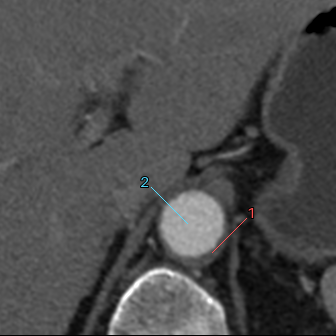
CT angiography of the aorta, axial slice.
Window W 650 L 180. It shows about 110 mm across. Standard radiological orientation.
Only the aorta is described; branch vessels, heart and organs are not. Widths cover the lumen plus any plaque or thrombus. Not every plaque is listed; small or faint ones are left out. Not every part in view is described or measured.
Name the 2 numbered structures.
1. Non-calcified plaque or thrombus in the aorta.
2. Contrast-filled lumen of the aorta.
No aneurysm, dissection or stenosis here. Atherosclerosis, with non-calcified plaque or thrombus.